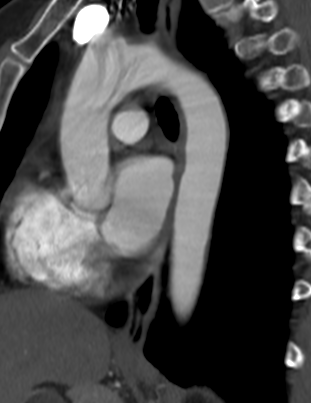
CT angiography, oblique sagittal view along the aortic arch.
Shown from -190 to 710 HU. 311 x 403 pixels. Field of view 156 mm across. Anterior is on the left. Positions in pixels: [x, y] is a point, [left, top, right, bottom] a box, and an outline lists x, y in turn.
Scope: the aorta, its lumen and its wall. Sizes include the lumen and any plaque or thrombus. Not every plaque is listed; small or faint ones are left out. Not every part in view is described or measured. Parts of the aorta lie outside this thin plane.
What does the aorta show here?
Aorta from the ascending part to the descending thoracic part outline [122, 39, 153, 45, 200, 77, 223, 117, 211, 248, 193, 303, 182, 315, 172, 291, 175, 197, 187, 141, 179, 97, 160, 83, 128, 91, 101, 125, 112, 145, 113, 183, 56, 188, 63, 164, 60, 114, 75, 72, 89, 44]: not aneurysmal, dissected or narrowed, up to about 28 mm wide on this picture. Non-calcified plaque or thrombus: [209, 242], near 40 HU.